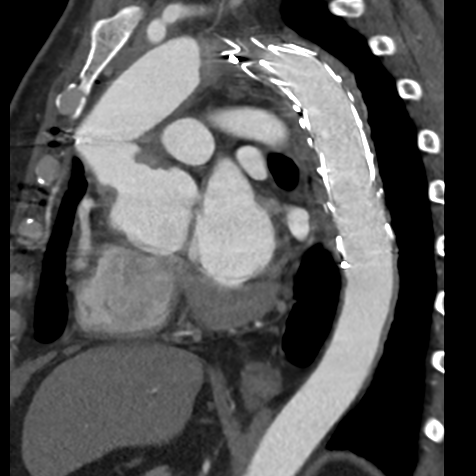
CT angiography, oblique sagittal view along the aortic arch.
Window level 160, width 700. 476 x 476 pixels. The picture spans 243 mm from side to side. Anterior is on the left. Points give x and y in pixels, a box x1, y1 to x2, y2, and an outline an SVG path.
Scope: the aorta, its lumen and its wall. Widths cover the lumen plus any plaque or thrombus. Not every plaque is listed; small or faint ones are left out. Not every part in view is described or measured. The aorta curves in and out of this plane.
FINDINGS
Aorta from the ascending part to the diaphragm x1=73 y1=36 x2=398 y2=475: mildly dilated in the descending part, greatest width here about 31 mm. Non-calcified wall material: (x=215, y=70); (x=328, y=61); (x=350, y=88). Bright stent struts ring the lumen.
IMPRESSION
Mild dilatation of the descending aorta. Atherosclerosis, with non-calcified plaque or thrombus.